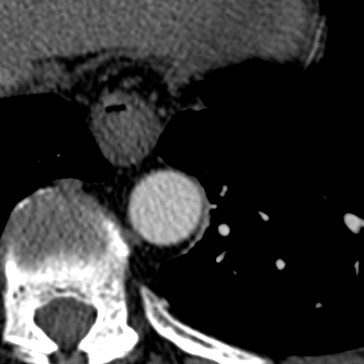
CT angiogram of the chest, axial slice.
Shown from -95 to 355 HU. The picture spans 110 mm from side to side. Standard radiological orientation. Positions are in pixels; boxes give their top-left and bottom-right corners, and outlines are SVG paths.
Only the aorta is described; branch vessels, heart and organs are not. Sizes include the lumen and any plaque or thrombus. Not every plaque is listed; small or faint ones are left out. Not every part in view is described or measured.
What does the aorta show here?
Descending thoracic aorta outline M158 172L181 174L201 196V213L195 227L185 237L167 244L147 240L131 221V196L135 188L147 176Z: no aneurysm, dissection or stenosis, measuring 22 by 21 mm.